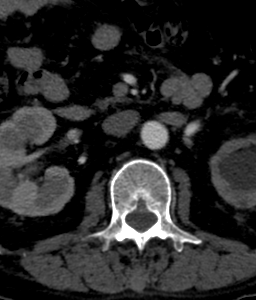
Axial CT angiogram image of the abdomen.
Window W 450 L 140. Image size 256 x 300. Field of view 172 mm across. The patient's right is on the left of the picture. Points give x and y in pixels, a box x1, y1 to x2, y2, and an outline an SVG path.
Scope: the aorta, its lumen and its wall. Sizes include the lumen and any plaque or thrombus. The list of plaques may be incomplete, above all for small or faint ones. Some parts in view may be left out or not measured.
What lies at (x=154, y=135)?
Lumen of the abdominal aorta.
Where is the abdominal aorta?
x1=142 y1=122 x2=166 y2=147.
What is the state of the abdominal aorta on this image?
No aneurysm, dissection or stenosis.
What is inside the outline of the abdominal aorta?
Lumen: near 200 HU.
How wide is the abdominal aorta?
Measuring 18 by 16 mm.